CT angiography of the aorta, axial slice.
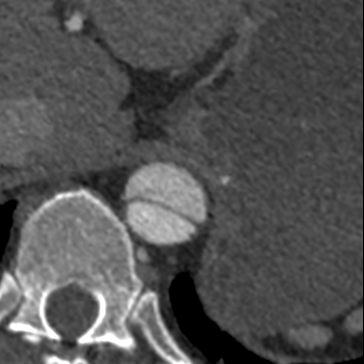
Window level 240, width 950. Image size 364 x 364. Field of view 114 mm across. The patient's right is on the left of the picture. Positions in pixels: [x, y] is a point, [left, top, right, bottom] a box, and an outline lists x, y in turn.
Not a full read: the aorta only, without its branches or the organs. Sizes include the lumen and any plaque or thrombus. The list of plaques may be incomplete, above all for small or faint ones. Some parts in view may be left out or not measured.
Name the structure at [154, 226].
True lumen of the aorta.
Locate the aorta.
[126, 163, 204, 244].
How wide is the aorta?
26 x 24 mm.
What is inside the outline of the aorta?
True lumen: outline [155, 196, 170, 202, 196, 228, 187, 239, 157, 244, 128, 222, 130, 202, 144, 199, 150, 202], on the posterior side, about 410 HU. False lumen: [182, 191], along the left anterior wall, about 350 HU.
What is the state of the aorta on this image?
Dissected, with a true and a false lumen.